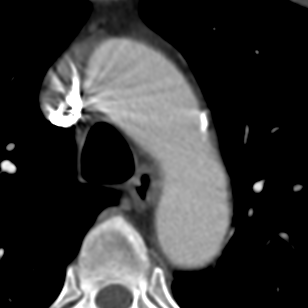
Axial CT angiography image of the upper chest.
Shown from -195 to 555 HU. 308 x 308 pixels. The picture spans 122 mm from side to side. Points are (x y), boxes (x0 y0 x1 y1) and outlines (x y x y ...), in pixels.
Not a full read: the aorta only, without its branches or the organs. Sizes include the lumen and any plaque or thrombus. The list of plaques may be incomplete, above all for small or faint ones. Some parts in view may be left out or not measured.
Findings:
Aortic arch outline (109 39 126 39 158 53 182 77 195 102 207 115 207 141 224 175 228 224 218 249 205 262 181 265 168 257 158 236 159 202 164 189 161 161 106 113 86 105 86 70 93 53): no aneurysm, dissection or stenosis, cut lengthwise, about 32 mm wide. Wall calcification: (203 119).
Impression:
No aneurysm, dissection or stenosis here. Aortic wall calcification.